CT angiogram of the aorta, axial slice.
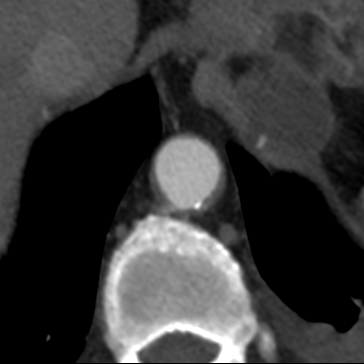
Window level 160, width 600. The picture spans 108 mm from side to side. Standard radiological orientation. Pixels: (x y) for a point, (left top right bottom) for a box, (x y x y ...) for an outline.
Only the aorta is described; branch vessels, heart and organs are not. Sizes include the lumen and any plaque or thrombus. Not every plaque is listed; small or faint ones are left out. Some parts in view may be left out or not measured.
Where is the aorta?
(151 140 227 216).
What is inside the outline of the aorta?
Contrast-filled lumen: outline (185 140 206 146 218 163 213 188 189 208 177 207 158 179 158 158). Non-calcified plaque or thrombus: (162 198), on the right posterior side; (223 175), on the left side. Calcified plaque: (197 205), on the posterior side.
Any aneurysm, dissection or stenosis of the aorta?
Not aneurysmal, dissected or narrowed.
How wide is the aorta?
23 x 21 mm.